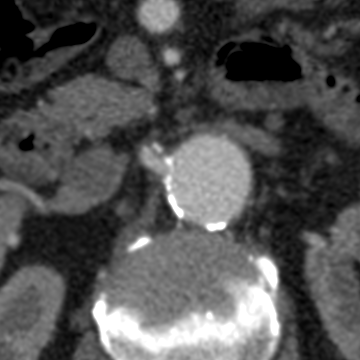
CT angiogram of the abdomen, axial slice.
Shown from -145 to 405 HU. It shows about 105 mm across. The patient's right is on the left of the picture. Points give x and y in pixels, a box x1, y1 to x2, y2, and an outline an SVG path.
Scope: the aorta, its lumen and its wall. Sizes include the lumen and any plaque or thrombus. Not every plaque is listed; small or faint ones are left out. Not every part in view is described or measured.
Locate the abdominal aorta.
x1=163 y1=136 x2=249 y2=229.
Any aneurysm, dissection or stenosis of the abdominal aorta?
Mildly dilated; no dissection or stenosis.
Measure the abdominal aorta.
About 26 mm across.
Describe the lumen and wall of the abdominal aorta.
Contrast-filled lumen: near 230 HU. Calcified plaque: (x=168, y=161), along the right anterior wall; (x=178, y=211), on the right posterior side; (x=212, y=227), on the posterior side.